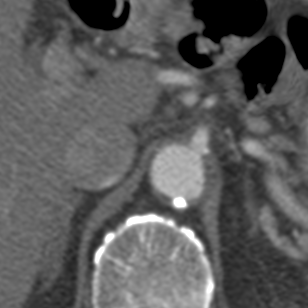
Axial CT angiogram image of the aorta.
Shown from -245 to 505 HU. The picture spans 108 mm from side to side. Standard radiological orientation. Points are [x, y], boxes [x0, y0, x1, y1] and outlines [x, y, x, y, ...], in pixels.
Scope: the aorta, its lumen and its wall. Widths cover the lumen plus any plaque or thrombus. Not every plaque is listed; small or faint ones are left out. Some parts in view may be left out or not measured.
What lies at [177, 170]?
Patent lumen of the aorta.
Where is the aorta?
Outline [191, 143, 203, 143, 209, 149, 209, 159, 204, 166, 204, 189, 186, 207, 174, 207, 153, 190, 153, 162, 166, 147, 186, 147].
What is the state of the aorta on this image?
Not aneurysmal, dissected or narrowed.
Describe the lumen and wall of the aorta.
Patent lumen: outline [192, 143, 204, 144, 200, 154, 203, 179, 200, 193, 187, 197, 179, 192, 172, 196, 161, 192, 153, 182, 153, 162, 157, 154, 166, 147, 189, 149]. Wall calcification: [179, 201], on the posterior side.
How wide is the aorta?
24 x 20 mm.